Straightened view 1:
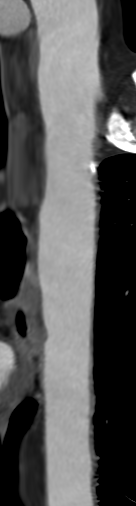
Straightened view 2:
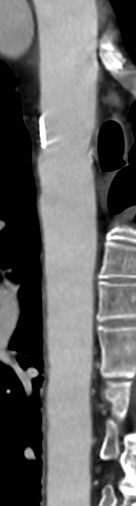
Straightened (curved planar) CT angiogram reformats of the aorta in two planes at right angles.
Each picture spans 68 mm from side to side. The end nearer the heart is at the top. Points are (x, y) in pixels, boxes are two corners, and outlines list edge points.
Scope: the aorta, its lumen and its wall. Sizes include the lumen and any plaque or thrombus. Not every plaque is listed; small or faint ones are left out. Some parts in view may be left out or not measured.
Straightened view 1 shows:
Aorta from the ascending part to the descending thoracic part (31, 0)-(99, 505): not aneurysmal, dissected or narrowed, up to about 30 mm wide on this picture. Wall calcification: (92, 167).
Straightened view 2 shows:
Aorta from the ascending part to the descending thoracic part (34, 0)-(98, 505): single lumen, without aneurysm or stenosis, greatest width here about 29 mm. Non-calcified plaque or thrombus: (45, 288). Wall calcification: (42, 129).
Summary:
No aneurysm, dissection or stenosis here. Atherosclerosis, with calcified plaque and non-calcified plaque or thrombus.